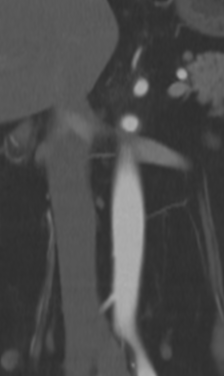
CT angiogram of the abdomen, coronal view.
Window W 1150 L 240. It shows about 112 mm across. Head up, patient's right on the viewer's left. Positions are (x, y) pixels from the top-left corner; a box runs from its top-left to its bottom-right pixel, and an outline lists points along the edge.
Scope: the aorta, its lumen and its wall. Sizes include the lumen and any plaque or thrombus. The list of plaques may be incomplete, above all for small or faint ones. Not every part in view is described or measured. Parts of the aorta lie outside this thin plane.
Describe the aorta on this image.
Abdominal aorta outline (125, 156) (130, 157) (135, 169) (143, 209) (143, 250) (133, 318) (136, 343) (131, 343) (122, 333) (117, 333) (112, 327) (115, 324) (115, 304) (112, 300) (115, 267) (112, 204) (117, 172): not aneurysmal, dissected or narrowed, up to about 16 mm wide on this picture.